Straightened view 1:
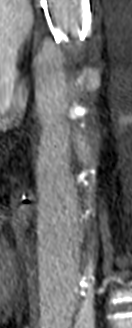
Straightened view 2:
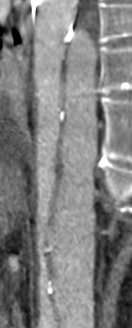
Straightened (curved planar) CT angiogram reformats of the aorta in two planes at right angles.
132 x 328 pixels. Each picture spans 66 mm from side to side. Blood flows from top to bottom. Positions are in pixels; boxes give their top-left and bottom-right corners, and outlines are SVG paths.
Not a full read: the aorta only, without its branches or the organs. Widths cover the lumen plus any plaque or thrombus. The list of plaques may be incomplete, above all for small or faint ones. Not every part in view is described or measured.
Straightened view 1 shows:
[{"segment": "aorta from the descending thoracic part to the diaphragm", "location": "outline M37 0H97V35L102 42L97 103L92 108L97 145L90 162L95 180L91 191L93 327H41L39 321L40 192L37 157L33 156L39 117L34 99L38 34L33 33L36 27L32 25L38 16Z", "finding": "dissected, though this cut is not the best view of it", "size": "up to about 32 mm wide on this picture", "patent lumen": "(x=57, y=228); (x=67, y=13); (x=86, y=316)", "non-calcified wall material": "(x=42, y=28); (x=86, y=97); (x=90, y=49)", "wall calcification": "(x=79, y=111); (x=82, y=174); (x=82, y=283); (x=92, y=277)"}]
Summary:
Dissection of the descending aorta is only partly shown here. Aortic wall calcification.